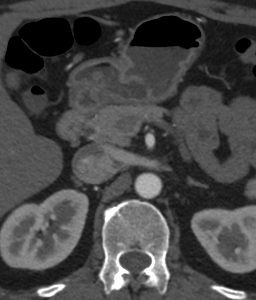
Transverse CT angiography image through the abdomen.
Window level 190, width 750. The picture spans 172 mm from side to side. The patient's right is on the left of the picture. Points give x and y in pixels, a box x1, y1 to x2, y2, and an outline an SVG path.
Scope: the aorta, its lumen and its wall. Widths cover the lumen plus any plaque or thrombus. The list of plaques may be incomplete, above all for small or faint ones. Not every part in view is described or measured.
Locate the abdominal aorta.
x1=136 y1=174 x2=160 y2=197.
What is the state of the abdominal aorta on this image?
Not aneurysmal, dissected or narrowed.
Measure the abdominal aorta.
Measuring 17 by 16 mm.
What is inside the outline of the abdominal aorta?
Lumen: near 330 HU.